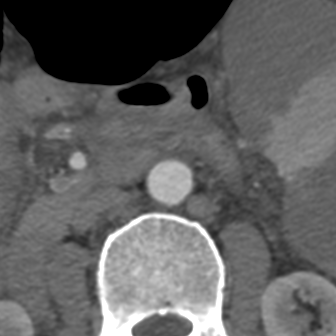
CT angiogram of the abdomen, axial slice.
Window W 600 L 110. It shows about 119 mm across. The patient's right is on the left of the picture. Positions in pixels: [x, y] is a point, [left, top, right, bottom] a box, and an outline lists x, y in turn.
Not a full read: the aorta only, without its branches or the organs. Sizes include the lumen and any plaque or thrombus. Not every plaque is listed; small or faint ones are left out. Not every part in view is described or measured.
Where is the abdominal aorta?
[148, 162, 190, 202].
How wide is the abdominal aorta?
Diameter about 15 mm.
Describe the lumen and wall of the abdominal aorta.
Patent lumen: near 230 HU.
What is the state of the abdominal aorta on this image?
Single lumen, without aneurysm or stenosis.